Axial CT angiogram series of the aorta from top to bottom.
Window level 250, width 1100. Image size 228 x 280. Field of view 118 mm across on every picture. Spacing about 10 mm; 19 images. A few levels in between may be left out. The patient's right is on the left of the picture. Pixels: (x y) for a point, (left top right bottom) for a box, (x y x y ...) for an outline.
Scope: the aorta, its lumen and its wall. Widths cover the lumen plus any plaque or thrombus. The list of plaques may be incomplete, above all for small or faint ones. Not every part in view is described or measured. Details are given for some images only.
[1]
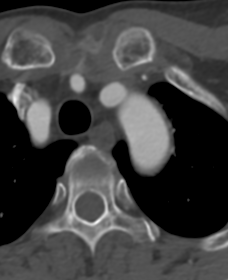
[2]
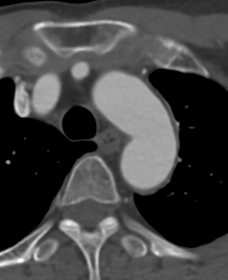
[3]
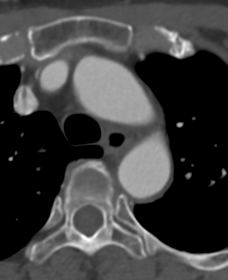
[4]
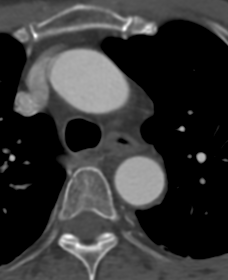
Image 1. Aortic arch (113 88 168 168): not aneurysmal, dissected or narrowed, cut lengthwise, about 21 mm wide.
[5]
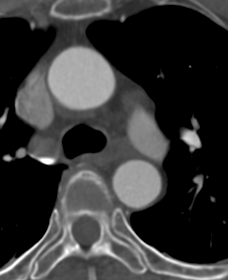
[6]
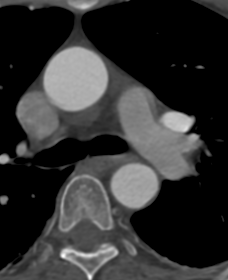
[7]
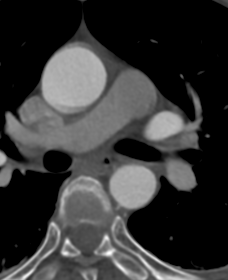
Image 5. Ascending aorta (47 46 114 109): single lumen, without aneurysm or stenosis, about 34 mm across. Descending aorta (112 160 160 207): not aneurysmal, dissected or narrowed, 25 x 25 mm.
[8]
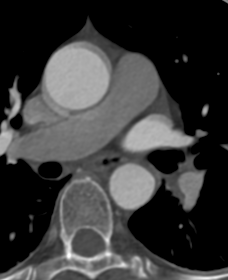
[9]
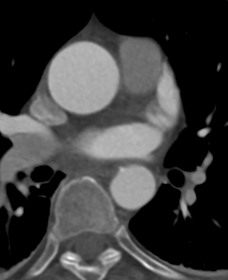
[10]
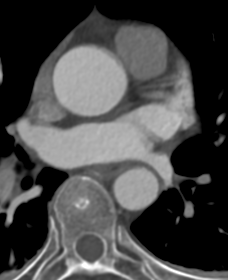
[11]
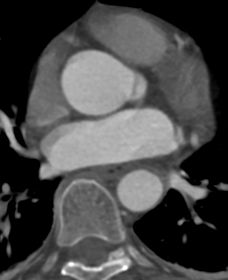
Image 11. Proximal ascending aorta (60 50 144 116): no dissection or stenosis seen; the true width is hard to judge on this cut, about 33 mm wide, cut at a slant. Descending aorta (117 169 163 211): no aneurysm, dissection or stenosis, diameter about 23 mm.
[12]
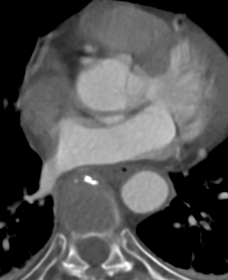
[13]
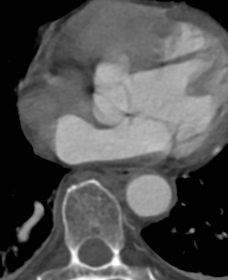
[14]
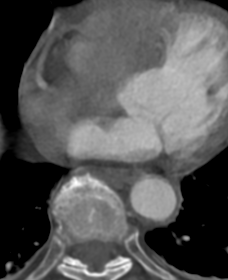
Image 12. Descending aorta (121 170 168 212): single lumen, without aneurysm or stenosis, 25 x 22 mm.
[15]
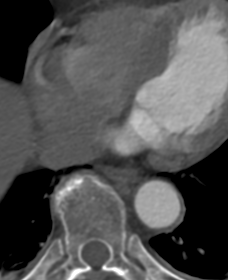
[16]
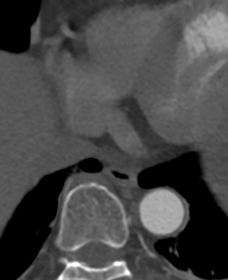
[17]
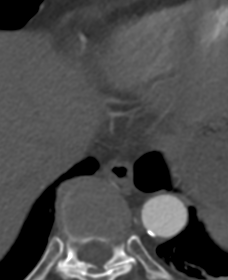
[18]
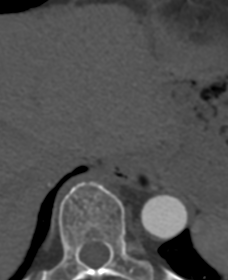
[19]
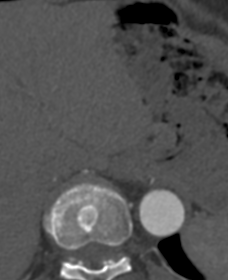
Image 18. Descending aorta (142 195 186 238): not aneurysmal, dissected or narrowed, diameter about 23 mm.
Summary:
Borderline calibre of the ascending aorta, seen from images 8 to 10. No dissection or stenosis on these images.